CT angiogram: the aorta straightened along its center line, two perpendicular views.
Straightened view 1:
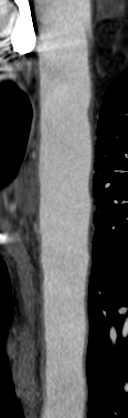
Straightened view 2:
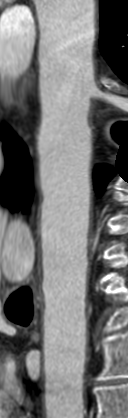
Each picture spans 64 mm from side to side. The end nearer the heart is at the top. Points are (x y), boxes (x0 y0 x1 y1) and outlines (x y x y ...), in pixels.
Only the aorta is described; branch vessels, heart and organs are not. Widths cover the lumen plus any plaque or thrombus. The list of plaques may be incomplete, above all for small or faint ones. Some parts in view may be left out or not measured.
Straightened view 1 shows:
Aorta from the ascending part to the descending thoracic part outline (37 0 89 0 90 4 90 27 86 37 90 96 86 117 91 156 87 181 90 199 83 295 85 332 81 372 84 399 81 417 43 417 47 399 47 343 39 228 41 79 36 40 42 28 38 26 41 10): not aneurysmal, dissected or narrowed, greatest width here about 26 mm.
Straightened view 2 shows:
Aorta from the ascending part to the descending thoracic part outline (35 0 94 3 92 75 101 92 89 99 85 116 90 156 82 417 48 417 46 407 44 193 38 152 43 119 41 34): not aneurysmal, dissected or narrowed, greatest width here about 27 mm.
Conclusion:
No aneurysm, dissection or stenosis here.